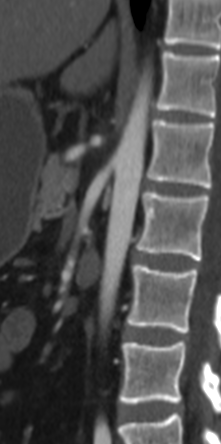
Sagittal CT angiogram reformat of the abdominal aorta.
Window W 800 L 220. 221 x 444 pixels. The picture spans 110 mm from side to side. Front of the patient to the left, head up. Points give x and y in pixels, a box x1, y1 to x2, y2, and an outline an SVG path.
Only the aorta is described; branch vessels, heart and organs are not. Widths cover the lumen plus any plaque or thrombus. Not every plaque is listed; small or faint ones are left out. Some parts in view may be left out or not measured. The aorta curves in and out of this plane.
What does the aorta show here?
Aorta from the diaphragm to the abdominal part outline M141 85H146L148 89L141 176L134 203L130 239L122 258L110 304H104L102 295L106 271L107 238L115 184V173L110 163L121 143L138 93L141 91Z: normal, greatest width here about 15 mm.